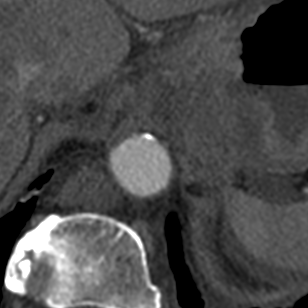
Transverse CT angiography image through the aorta.
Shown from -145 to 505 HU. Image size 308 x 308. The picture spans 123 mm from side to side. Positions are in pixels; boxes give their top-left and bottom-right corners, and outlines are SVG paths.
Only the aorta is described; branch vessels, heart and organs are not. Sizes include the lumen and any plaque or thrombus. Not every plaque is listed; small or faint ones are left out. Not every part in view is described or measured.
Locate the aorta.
Outline M135 138L152 139L168 158L166 182L154 192H132L112 167V153L127 139Z.
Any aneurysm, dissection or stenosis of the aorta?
Not aneurysmal, dissected or narrowed.
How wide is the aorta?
24 x 21 mm.
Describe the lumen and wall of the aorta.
Contrast-filled lumen: about 240 HU.